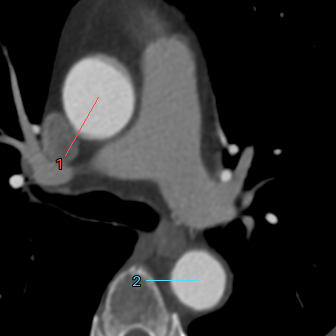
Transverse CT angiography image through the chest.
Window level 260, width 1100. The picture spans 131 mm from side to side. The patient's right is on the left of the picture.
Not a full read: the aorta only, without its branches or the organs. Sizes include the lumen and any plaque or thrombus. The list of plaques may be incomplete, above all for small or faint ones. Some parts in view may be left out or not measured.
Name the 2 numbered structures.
1. Patent lumen of the ascending aorta.
2. Patent lumen of the descending thoracic aorta.
No aneurysm, dissection or stenosis here.